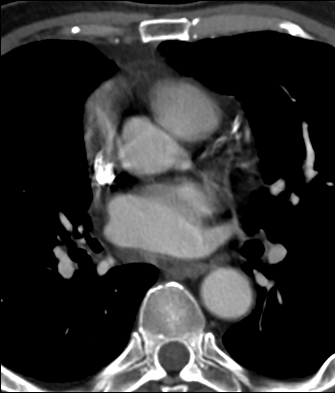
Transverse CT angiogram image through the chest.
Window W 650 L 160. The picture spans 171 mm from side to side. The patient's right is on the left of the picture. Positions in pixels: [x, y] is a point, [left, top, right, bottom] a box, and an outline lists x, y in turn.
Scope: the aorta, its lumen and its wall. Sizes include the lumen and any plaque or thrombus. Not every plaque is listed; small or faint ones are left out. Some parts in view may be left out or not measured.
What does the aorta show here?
[{"segment": "descending aorta", "location": "[202, 269, 251, 316]", "finding": "single lumen, without aneurysm or stenosis", "size": "measuring 27 by 24 mm"}]